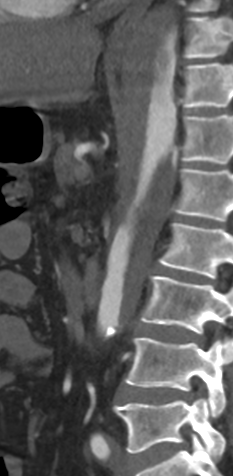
CT angiogram of the abdomen, sagittal view.
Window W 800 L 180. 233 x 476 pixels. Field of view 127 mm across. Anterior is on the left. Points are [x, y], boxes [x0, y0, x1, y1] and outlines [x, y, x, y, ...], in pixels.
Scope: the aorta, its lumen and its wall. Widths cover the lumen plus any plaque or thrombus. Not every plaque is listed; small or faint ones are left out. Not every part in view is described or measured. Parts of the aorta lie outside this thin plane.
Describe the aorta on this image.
Aorta from the descending thoracic part to the abdominal part outline [157, 8, 174, 9, 178, 29, 173, 39, 173, 190, 147, 253, 136, 307, 110, 344, 95, 345, 114, 242, 117, 213, 112, 207, 120, 202, 118, 169, 129, 153, 121, 69, 134, 29]: dissection, up to about 29 mm wide on this picture. True lumen: outline [120, 227, 128, 229, 129, 242, 127, 262, 122, 275, 123, 284, 118, 324, 106, 323, 102, 328, 98, 322, 98, 315, 103, 285, 108, 274, 111, 247]; outline [170, 36, 173, 37, 172, 49, 175, 55, 172, 80, 175, 126, 171, 148, 157, 161, 144, 194, 136, 202, 146, 145, 151, 94, 154, 85, 160, 85, 163, 81, 162, 73, 166, 71, 166, 67, 170, 63, 169, 53, 166, 49, 167, 40]. False lumen: [102, 341]; [144, 59]. Calcified plaque: [110, 331].